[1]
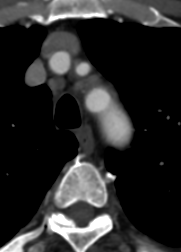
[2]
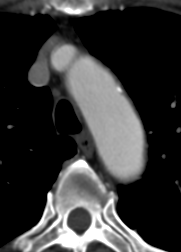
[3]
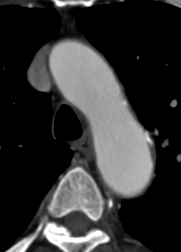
Axial CT angiography series of the aorta from top to bottom.
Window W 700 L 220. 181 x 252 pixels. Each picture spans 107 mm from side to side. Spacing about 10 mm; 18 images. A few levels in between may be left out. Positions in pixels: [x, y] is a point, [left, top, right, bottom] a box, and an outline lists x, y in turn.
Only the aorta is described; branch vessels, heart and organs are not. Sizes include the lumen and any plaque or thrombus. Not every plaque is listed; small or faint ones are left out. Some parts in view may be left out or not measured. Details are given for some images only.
Image 2. Aortic arch outline [62, 44, 72, 45, 80, 54, 88, 55, 104, 68, 120, 85, 124, 96, 140, 121, 144, 135, 143, 168, 133, 179, 121, 180, 113, 175, 98, 155, 94, 138, 88, 129, 83, 114, 69, 92, 66, 84, 66, 74, 51, 65, 52, 50, 57, 45]: not aneurysmal, dissected or narrowed, seen along its length, about 29 mm in width. Calcified plaque: [118, 89].
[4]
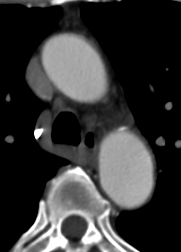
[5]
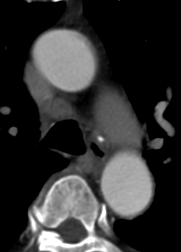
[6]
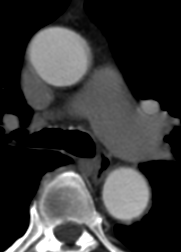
Image 6. Ascending aorta outline [48, 27, 62, 27, 73, 31, 86, 42, 89, 48, 91, 60, 87, 69, 72, 84, 61, 86, 50, 84, 40, 77, 36, 77, 31, 70, 31, 64, 28, 60, 28, 47, 34, 36]: slightly wide (borderline), with no dissection or stenosis, about 36 mm across. Descending aorta outline [119, 167, 133, 168, 143, 177, 148, 187, 147, 206, 138, 217, 133, 217, 130, 220, 123, 220, 112, 216, 106, 209, 102, 199, 103, 186, 107, 174]: single lumen, without aneurysm or stenosis, diameter about 30 mm.
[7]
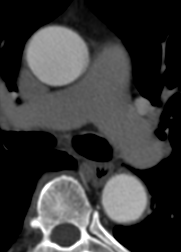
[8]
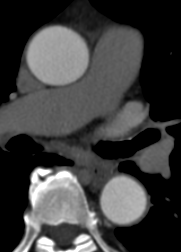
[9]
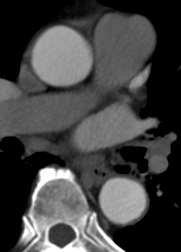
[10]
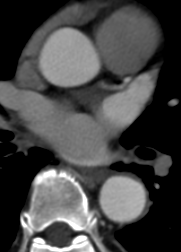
Image 7. Ascending aorta outline [48, 26, 61, 26, 71, 29, 84, 41, 87, 47, 88, 64, 86, 69, 67, 84, 50, 85, 43, 83, 33, 74, 27, 64, 26, 46, 29, 40, 40, 29]: borderline calibre; not dissected or narrowed, diameter about 37 mm. Descending aorta outline [115, 174, 130, 174, 145, 189, 147, 197, 146, 208, 137, 219, 128, 223, 116, 222, 103, 208, 102, 191, 106, 182]: no aneurysm, dissection or stenosis, about 29 mm across.
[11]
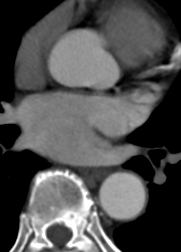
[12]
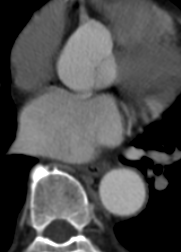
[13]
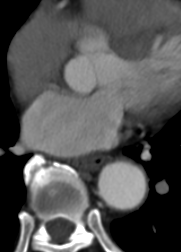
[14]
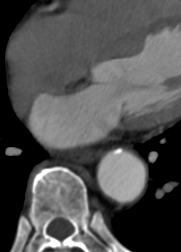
Image 13. Descending aorta outline [115, 162, 130, 163, 137, 166, 144, 173, 146, 190, 141, 200, 132, 208, 115, 208, 98, 194, 99, 174, 107, 164]: single lumen, without aneurysm or stenosis, diameter about 29 mm.
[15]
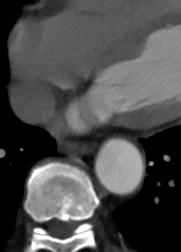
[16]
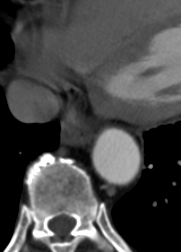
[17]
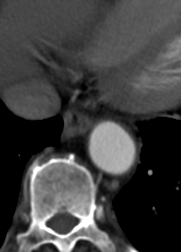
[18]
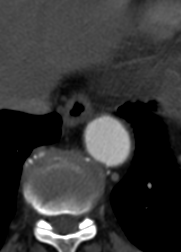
Image 17. Descending aorta outline [104, 121, 114, 122, 119, 125, 128, 133, 135, 146, 135, 157, 132, 164, 119, 174, 102, 170, 89, 155, 90, 134, 98, 123]: single lumen, without aneurysm or stenosis, about 30 mm across.
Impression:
Mild dilatation of the descending aorta, seen from images 4 to 16. Borderline calibre of the ascending aorta, seen from images 5 to 9. No dissection or stenosis on these images. Aortic wall calcification.